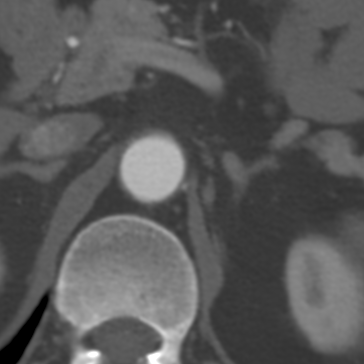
CT angiography of the aorta, axial slice.
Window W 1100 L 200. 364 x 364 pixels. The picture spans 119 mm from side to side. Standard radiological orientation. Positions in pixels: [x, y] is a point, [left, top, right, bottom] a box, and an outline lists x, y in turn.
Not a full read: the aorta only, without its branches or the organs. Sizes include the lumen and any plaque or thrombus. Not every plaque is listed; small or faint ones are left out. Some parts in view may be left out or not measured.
Findings:
Aorta outline [146, 136, 169, 138, 180, 149, 184, 161, 178, 186, 159, 201, 139, 199, 122, 180, 124, 152]: single lumen, without aneurysm or stenosis, about 21 mm across.
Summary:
No aneurysm, dissection or stenosis here.